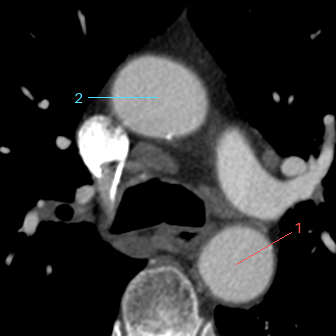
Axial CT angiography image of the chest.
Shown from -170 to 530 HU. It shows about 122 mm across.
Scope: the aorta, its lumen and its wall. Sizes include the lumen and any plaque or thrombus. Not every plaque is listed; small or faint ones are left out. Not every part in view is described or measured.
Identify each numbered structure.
1. Contrast-filled lumen of the descending aorta.
2. Contrast-filled lumen of the ascending aorta.
No aneurysm, dissection or stenosis here. Atherosclerosis, with non-calcified plaque or thrombus.